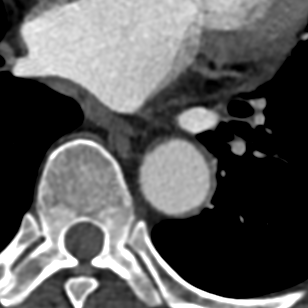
Axial CT angiography image of the chest.
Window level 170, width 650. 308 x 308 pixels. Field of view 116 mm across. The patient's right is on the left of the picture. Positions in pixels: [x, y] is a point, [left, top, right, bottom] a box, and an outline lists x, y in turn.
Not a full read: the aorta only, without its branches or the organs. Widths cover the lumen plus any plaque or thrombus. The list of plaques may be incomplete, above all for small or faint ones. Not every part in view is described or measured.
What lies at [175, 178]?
Contrast-filled lumen of the descending thoracic aorta.
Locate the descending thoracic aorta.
[141, 135, 213, 215].
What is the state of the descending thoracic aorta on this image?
Single lumen, without aneurysm or stenosis.
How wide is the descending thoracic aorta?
Diameter about 29 mm.
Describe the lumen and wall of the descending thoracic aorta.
Contrast-filled lumen: near 300 HU. Non-calcified plaque or thrombus: [164, 140], on the right anterior side; [208, 162], on the left anterior side.